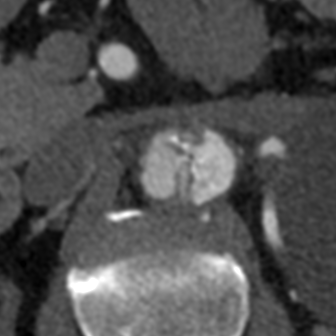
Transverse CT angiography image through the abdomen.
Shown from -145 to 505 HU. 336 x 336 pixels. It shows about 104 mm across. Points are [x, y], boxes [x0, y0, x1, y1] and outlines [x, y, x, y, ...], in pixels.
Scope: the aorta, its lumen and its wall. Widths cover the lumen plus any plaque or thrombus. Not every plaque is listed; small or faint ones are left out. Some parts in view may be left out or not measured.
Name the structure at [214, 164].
True lumen of the abdominal aorta.
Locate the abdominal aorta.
[145, 129, 233, 200].
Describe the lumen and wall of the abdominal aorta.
True lumen: [214, 164], along the left wall, near 300 HU. False lumen: [159, 179], along the right wall, near 250 HU.
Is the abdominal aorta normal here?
Dissection.
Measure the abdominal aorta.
Measuring 29 by 22 mm.